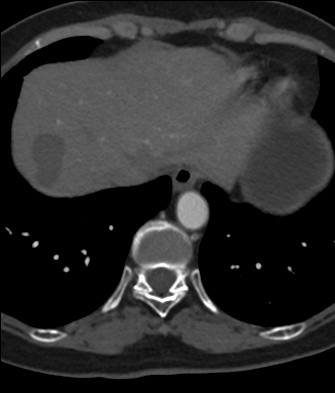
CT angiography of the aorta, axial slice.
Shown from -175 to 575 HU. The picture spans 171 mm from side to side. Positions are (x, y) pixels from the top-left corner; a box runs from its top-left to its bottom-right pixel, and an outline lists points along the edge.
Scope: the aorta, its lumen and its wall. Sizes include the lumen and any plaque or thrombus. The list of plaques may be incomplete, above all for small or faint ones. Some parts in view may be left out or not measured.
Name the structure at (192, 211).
Patent lumen of the aorta.
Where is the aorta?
(177, 193)-(206, 228).
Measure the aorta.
Measuring 19 by 15 mm.
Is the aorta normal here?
Unremarkable.
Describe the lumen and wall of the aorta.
Patent lumen: near 300 HU.